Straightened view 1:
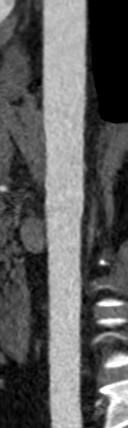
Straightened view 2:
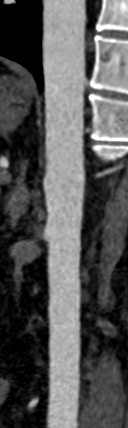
CT angiography: the aorta straightened along its center line, two perpendicular views.
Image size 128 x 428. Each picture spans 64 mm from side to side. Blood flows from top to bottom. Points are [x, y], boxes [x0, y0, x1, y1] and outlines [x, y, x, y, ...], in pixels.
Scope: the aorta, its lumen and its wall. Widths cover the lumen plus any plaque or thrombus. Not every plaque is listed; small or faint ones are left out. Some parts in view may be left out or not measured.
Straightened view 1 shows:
Aorta from the descending thoracic part to the abdominal part [43, 0, 85, 427]: normal, greatest width here about 20 mm.
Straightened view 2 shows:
Aorta from the descending thoracic part to the abdominal part [43, 0, 85, 427]: normal, greatest width here about 20 mm.
Impression:
Normal aorta here.